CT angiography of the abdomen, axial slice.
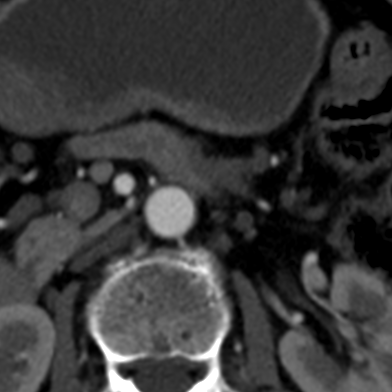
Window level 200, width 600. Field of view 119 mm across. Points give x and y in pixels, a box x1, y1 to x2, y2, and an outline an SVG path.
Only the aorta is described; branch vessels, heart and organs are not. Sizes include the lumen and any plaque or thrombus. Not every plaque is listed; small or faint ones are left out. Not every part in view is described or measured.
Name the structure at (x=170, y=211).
Patent lumen of the abdominal aorta.
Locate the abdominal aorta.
x1=148 y1=190 x2=192 y2=233.
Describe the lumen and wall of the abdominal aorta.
Patent lumen: about 300 HU.
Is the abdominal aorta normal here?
No aneurysm, dissection or stenosis.
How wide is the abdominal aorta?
Diameter about 14 mm.